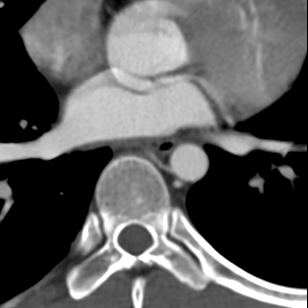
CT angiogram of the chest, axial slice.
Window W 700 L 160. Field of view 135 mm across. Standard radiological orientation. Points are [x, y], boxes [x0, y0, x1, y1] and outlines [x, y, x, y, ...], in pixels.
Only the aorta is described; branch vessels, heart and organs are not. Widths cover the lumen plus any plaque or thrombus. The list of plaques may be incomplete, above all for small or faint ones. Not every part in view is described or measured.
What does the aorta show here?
Descending aorta [172, 146, 204, 178]: not aneurysmal, dissected or narrowed, about 15 mm across.